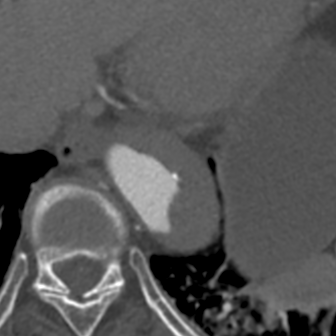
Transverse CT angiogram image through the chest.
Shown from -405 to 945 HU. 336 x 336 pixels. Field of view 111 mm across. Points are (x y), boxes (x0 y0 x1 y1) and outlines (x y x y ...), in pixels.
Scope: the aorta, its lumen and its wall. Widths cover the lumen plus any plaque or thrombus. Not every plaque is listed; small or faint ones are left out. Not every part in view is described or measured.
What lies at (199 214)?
False lumen of the descending aorta.
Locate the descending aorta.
(107 122 215 248).
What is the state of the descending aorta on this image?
Dissection.
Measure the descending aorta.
Cut lengthwise, about 26 mm wide.
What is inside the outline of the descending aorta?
True lumen: (140 180), near 520 HU. False lumen: (199 214), near 90 HU.